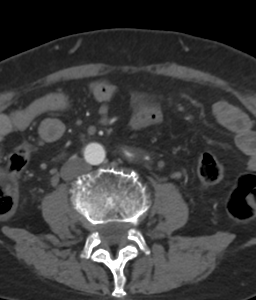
Axial CT angiogram image of the abdomen.
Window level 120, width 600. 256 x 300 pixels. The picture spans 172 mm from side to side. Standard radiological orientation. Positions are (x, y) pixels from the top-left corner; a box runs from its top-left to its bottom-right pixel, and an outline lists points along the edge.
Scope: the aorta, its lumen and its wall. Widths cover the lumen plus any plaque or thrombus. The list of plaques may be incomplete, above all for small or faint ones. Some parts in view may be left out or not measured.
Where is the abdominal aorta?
(84, 143)-(104, 164).
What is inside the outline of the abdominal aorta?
Lumen: near 260 HU.
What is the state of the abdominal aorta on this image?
Single lumen, without aneurysm or stenosis.
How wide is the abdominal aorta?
Diameter about 14 mm.